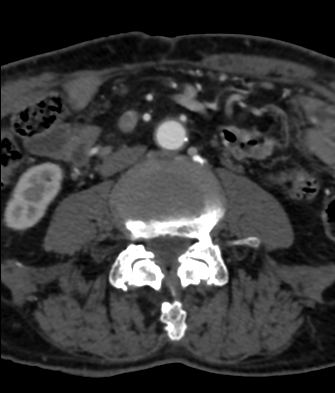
Transverse CT angiography image through the abdomen.
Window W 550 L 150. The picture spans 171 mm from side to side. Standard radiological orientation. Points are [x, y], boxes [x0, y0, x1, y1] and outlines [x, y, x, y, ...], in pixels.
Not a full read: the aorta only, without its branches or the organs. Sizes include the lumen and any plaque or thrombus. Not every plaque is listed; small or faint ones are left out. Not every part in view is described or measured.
Findings:
Abdominal aorta outline [165, 119, 176, 119, 185, 127, 186, 142, 176, 151, 165, 151, 155, 141, 156, 127]: not aneurysmal, dissected or narrowed, measuring 17 by 16 mm. Calcified plaque: [185, 139], along the left wall.
IMPRESSION
No aneurysm, dissection or stenosis here. Atherosclerosis, with calcified plaque.